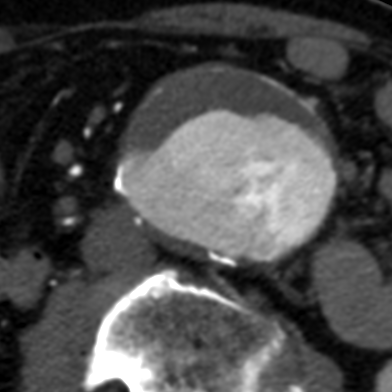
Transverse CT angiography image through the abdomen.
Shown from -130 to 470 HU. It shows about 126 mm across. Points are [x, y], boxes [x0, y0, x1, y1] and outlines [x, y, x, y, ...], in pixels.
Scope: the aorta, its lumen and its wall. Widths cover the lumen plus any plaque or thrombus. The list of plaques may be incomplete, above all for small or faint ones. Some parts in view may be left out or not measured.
Aorta:
Abdominal aorta [113, 65, 339, 266]: aneurysmal, measuring 72 by 64 mm. Contrast-filled lumen: outline [209, 111, 248, 119, 274, 116, 297, 126, 326, 151, 334, 171, 332, 195, 322, 220, 299, 245, 279, 254, 264, 253, 259, 260, 246, 253, 223, 255, 220, 249, 170, 235, 141, 216, 123, 194, 117, 166, 124, 159, 141, 155, 143, 163, 172, 132]. Non-calcified plaque or thrombus: [192, 248], on the right posterior side; [220, 90], along the anterior wall; [243, 260], on the posterior side. Calcified plaque: [118, 183], on the right side; [226, 260], along the posterior wall.
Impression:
Aneurysm of the abdominal aorta. Calcified plaque and non-calcified plaque or thrombus.